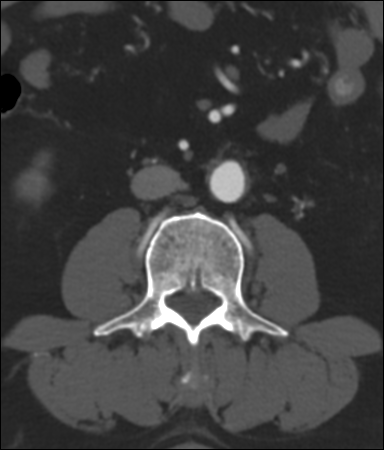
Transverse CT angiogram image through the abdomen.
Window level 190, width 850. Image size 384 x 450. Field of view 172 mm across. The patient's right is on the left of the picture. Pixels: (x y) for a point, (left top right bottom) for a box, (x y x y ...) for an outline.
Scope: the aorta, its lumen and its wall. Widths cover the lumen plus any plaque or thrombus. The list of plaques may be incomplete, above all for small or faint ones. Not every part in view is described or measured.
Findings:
Abdominal aorta (207 161 243 201): single lumen, without aneurysm or stenosis, measuring 19 by 16 mm.
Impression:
No aneurysm, dissection or stenosis here.